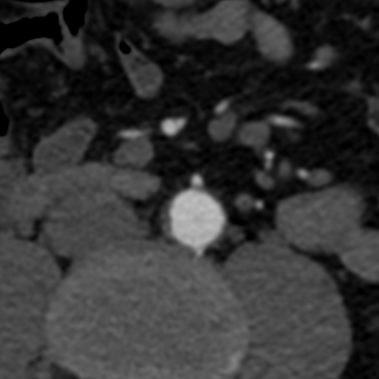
Transverse CT angiogram image through the abdomen.
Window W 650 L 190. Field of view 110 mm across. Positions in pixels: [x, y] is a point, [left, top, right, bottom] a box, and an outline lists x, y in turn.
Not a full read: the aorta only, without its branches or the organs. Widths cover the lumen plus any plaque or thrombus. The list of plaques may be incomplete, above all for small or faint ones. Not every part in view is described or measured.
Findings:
Abdominal aorta [163, 190, 222, 247]: single lumen, without aneurysm or stenosis, 17 x 16 mm. Contrast-filled lumen: about 320 HU. Non-calcified wall material: [167, 222], on the right side, near 60 HU.
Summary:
No aneurysm, dissection or stenosis here. Atherosclerosis, with non-calcified plaque or thrombus.